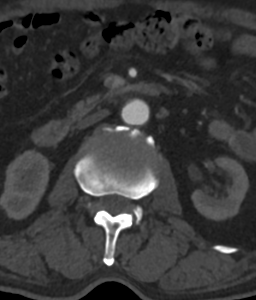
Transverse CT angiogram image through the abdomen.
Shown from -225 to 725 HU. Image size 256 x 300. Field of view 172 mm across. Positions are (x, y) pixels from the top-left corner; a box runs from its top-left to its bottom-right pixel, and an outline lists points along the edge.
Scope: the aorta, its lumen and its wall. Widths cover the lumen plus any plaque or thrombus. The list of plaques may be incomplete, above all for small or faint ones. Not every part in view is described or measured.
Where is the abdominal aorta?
(122, 100)-(148, 124).
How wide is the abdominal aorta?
19 x 17 mm.
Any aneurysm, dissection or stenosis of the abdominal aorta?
Single lumen, without aneurysm or stenosis.
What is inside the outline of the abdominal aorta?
Contrast-filled lumen: near 390 HU.